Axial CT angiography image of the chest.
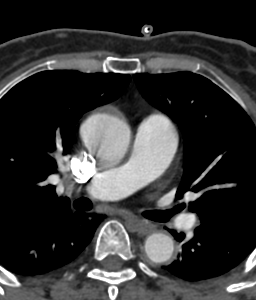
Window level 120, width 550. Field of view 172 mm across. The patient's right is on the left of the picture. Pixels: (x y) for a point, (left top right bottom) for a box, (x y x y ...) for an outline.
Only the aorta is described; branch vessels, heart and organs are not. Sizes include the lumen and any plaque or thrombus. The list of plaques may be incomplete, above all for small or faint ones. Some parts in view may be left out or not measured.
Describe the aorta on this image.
Ascending aorta (81 108 130 160): single lumen, without aneurysm or stenosis, diameter about 34 mm.
Descending aorta (142 228 178 264): not aneurysmal, dissected or narrowed, about 25 mm across. Patent lumen: outline (154 234 161 234 162 237 166 236 171 240 172 250 169 257 165 260 154 261 146 251 146 242 148 238). Non-calcified wall material: (169 234), nearly circumferential, about 70 HU.